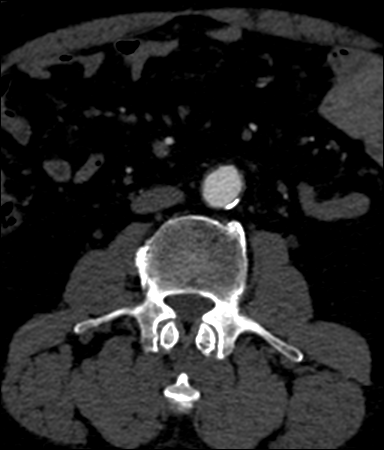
CT angiogram of the abdomen, axial slice.
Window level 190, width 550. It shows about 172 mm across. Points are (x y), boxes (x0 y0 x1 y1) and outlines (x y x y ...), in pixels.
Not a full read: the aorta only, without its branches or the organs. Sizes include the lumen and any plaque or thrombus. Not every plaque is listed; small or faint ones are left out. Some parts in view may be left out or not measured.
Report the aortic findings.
Abdominal aorta: (204 164 243 207)
- finding: single lumen, without aneurysm or stenosis
- size: diameter about 19 mm
- lumen: outline (219 170 236 174 240 183 239 191 232 201 224 206 215 206 204 197 206 180), about 280 HU
- non-calcified plaque or thrombus: outline (213 164 223 164 224 168 207 176 207 170), along the right anterior wall, near 50 HU
- wall calcification: (230 206), along the left posterior wall